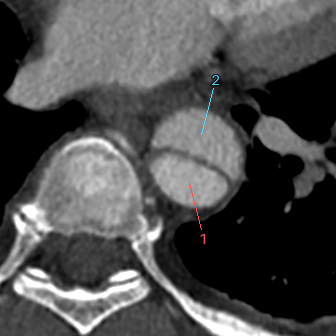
Axial CT angiogram image of the chest.
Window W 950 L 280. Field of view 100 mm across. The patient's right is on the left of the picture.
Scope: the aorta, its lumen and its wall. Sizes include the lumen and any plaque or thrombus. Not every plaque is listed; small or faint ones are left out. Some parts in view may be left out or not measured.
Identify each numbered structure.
1. True lumen of the descending thoracic aorta.
2. False lumen of the descending thoracic aorta.
Dissection of the descending thoracic aorta.